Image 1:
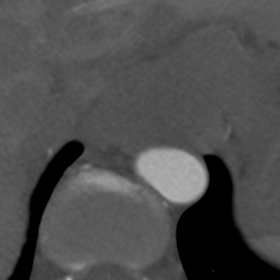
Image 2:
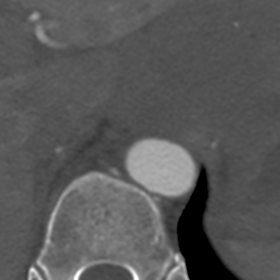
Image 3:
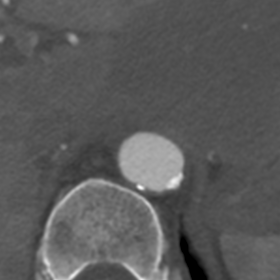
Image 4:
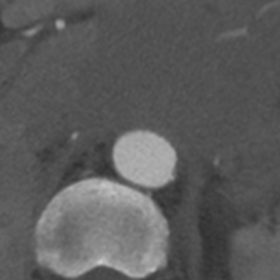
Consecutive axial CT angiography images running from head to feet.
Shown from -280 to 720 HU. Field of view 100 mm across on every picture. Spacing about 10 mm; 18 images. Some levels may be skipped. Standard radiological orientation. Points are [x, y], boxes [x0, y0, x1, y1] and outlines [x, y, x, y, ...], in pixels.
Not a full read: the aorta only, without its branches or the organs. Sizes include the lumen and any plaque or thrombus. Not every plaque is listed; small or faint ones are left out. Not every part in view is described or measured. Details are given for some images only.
Image 3. Aorta [119, 133, 182, 189]: no aneurysm, dissection or stenosis, measuring 25 by 20 mm. Wall calcification: [140, 187], along the right posterior wall; [174, 181], along the left posterior wall.
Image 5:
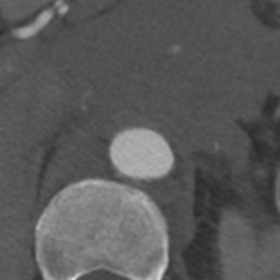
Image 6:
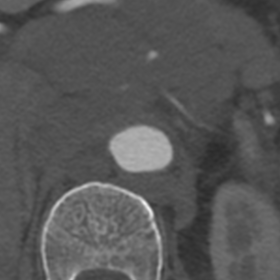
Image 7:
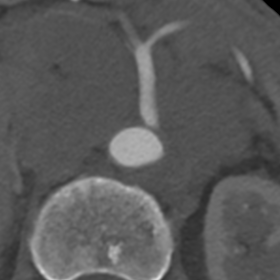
Image 7. Abdominal aorta [110, 128, 162, 166]: not aneurysmal, dissected or narrowed, short axis about 14 mm (oblique cut).
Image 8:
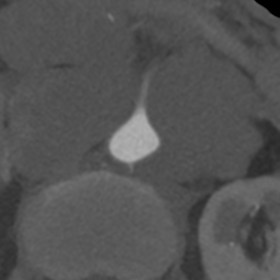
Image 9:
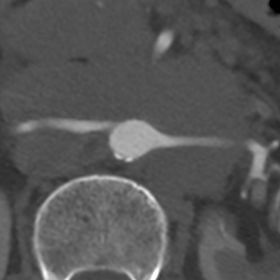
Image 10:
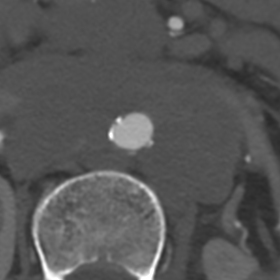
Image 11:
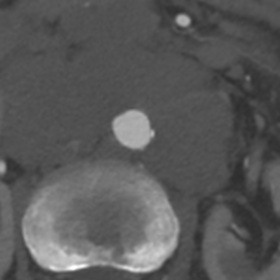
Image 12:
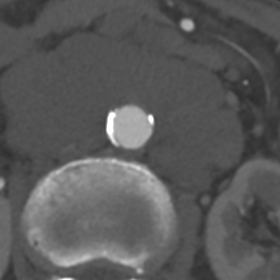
Image 9. Abdominal aorta [110, 120, 160, 162]: no aneurysm, dissection or stenosis, about 15 mm wide, cut at a slant.
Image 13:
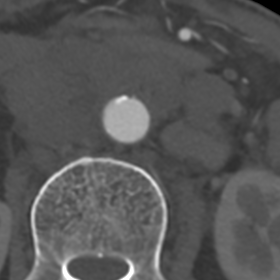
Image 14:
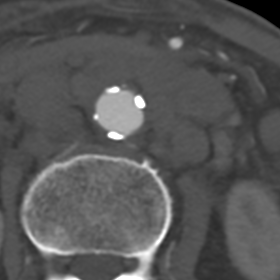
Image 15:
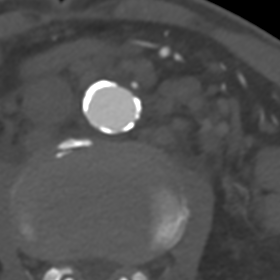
Image 14. Abdominal aorta [95, 85, 143, 138]: single lumen, without aneurysm or stenosis, measuring 19 by 18 mm. Patent lumen: [118, 112]. Wall calcification: [114, 135], on the posterior side; [115, 89], along the anterior wall; [140, 103], along the left anterior wall.
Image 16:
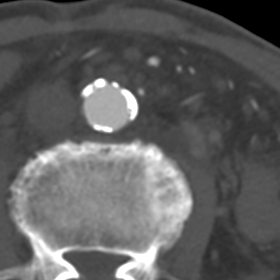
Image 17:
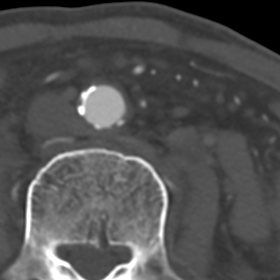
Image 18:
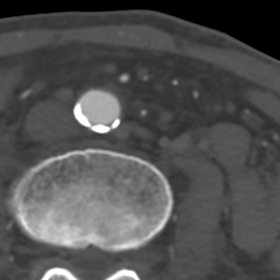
Image 17. Abdominal aorta [76, 77, 131, 131]: not aneurysmal, dissected or narrowed, short axis about 17 mm (oblique cut). Patent lumen: [105, 106]. Non-calcified wall material: [108, 81], along the anterior wall; [127, 117], along the left wall. Wall calcification: [81, 110], along the right wall.
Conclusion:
No aneurysm, dissection or stenosis on these images. Atherosclerosis, with calcified and non-calcified wall material.